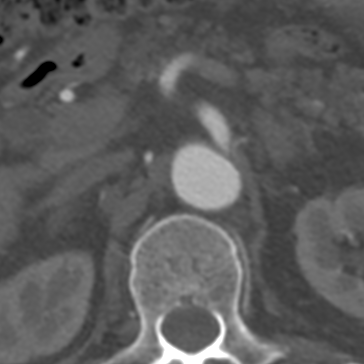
CT angiogram of the abdomen, axial slice.
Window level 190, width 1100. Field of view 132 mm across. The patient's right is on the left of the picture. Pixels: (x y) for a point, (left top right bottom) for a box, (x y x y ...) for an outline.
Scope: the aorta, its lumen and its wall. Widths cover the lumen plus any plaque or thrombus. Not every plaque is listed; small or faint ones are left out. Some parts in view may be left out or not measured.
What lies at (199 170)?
Patent lumen of the abdominal aorta.
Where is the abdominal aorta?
(174 147 237 207).
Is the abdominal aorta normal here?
No aneurysm, dissection or stenosis.
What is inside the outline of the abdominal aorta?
Patent lumen: near 390 HU.
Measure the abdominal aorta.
About 20 mm wide, cut at a slant.